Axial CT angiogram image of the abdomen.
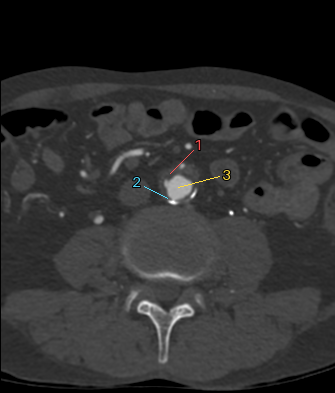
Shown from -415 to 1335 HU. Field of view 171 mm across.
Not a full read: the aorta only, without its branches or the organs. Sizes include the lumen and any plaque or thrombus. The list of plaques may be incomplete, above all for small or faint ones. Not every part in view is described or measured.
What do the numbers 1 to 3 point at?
1. Non-calcified wall material in the abdominal aorta.
2. Wall calcification in the abdominal aorta.
3. Contrast-filled lumen of the abdominal aorta.
Wall thickening (plaque or thrombus) of the abdominal aorta. Calcified plaque.